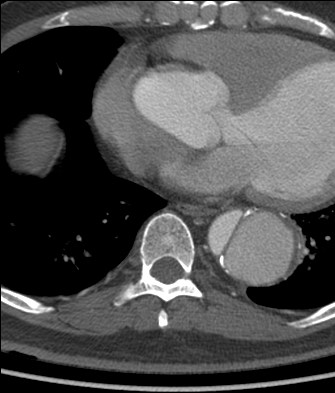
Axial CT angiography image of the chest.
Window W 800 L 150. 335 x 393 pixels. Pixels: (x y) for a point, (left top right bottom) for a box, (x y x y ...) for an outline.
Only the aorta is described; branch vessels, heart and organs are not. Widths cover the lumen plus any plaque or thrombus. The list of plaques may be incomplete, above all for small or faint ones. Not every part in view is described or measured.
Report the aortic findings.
Descending thoracic aorta (208 207 293 285): dissection. True lumen: outline (237 208 245 212 239 220 239 227 232 236 230 243 226 244 227 249 225 248 222 253 216 255 208 244 210 226 218 216), on the right anterior side, near 280 HU. False lumen: outline (253 211 266 212 277 216 280 220 282 219 282 223 292 233 293 246 291 258 285 272 274 281 258 283 257 285 235 277 223 264 228 246 240 227 242 219 245 218 247 220 249 214), on the left posterior side, about 200 HU. Wall calcification: (221 260), along the right posterior wall; (248 212), along the anterior wall.